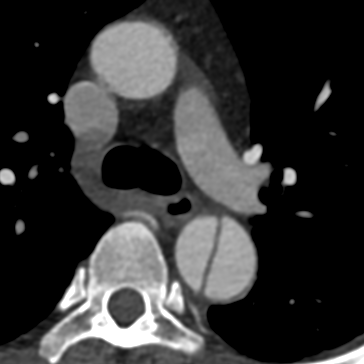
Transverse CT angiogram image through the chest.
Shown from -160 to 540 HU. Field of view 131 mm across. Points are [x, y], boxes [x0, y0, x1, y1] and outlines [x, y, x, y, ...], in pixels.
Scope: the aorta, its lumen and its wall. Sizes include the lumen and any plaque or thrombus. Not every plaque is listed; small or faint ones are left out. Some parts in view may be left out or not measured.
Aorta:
Ascending aorta outline [121, 23, 146, 23, 162, 30, 170, 38, 174, 49, 174, 72, 170, 81, 150, 96, 125, 96, 114, 91, 91, 61, 97, 38, 105, 30]: not aneurysmal, dissected or narrowed, diameter about 29 mm.
Descending aorta outline [205, 216, 233, 220, 252, 245, 252, 276, 240, 292, 229, 297, 210, 297, 194, 290, 186, 282, 177, 260, 180, 234, 192, 220]: dissected, with a true and a false lumen, 31 x 27 mm. True lumen: outline [205, 216, 212, 216, 217, 226, 200, 287, 194, 290, 186, 282, 184, 267, 177, 260, 177, 241, 192, 220], along the right wall. False lumen: outline [225, 218, 233, 220, 246, 233, 254, 252, 254, 270, 240, 292, 229, 297, 211, 297, 205, 293, 206, 281, 218, 250], on the left side, near 290 HU.
Summary:
Dissection of the descending aorta. The ascending aorta is spared here and on the rest of the scan: Stanford type B.